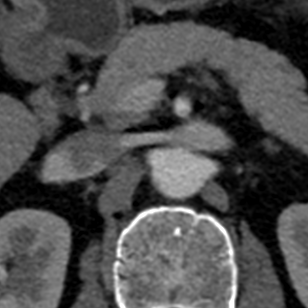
CT angiogram of the abdomen, axial slice.
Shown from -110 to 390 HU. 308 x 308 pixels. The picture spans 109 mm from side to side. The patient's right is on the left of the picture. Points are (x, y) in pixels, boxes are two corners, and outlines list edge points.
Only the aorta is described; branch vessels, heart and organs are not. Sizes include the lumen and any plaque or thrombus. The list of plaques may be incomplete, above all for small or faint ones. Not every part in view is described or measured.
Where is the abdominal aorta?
(155, 149)-(204, 195).
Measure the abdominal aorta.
Measuring 18 by 17 mm.
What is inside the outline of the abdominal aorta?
Contrast-filled lumen: about 210 HU.
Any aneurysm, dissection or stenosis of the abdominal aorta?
No aneurysm, dissection or stenosis.